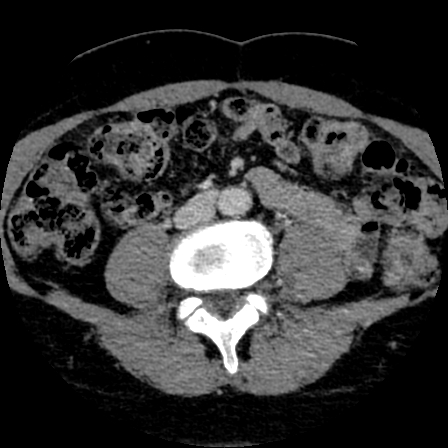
Transverse CT image through the abdomen.
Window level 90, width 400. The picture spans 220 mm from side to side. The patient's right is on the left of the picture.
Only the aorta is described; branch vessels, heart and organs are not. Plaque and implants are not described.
The image passes through the abdominal aorta near its bifurcation.
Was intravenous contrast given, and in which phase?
Venous phase. Attenuation in the aorta is near 160 HU.
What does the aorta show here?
No significant aortic disease.